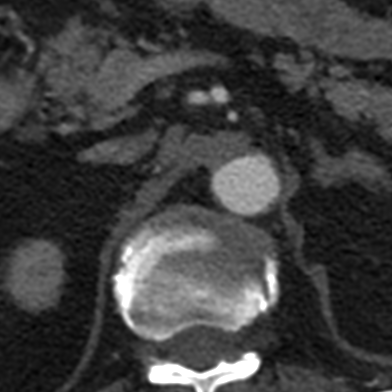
Transverse CT angiography image through the aorta.
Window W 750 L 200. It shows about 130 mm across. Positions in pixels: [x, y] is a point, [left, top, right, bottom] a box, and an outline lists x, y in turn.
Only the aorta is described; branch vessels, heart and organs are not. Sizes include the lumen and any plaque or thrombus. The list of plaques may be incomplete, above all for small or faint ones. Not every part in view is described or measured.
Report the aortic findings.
[{"segment": "aorta", "location": "outline [238, 152, 261, 152, 269, 156, 279, 170, 279, 189, 275, 197, 256, 212, 232, 210, 213, 187, 213, 179, 223, 163]", "finding": "single lumen, without aneurysm or stenosis", "size": "diameter about 21 mm"}]